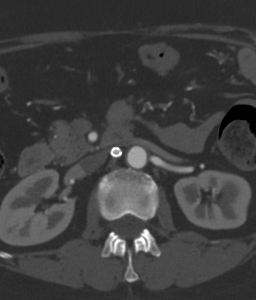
CT angiography of the abdomen, axial slice.
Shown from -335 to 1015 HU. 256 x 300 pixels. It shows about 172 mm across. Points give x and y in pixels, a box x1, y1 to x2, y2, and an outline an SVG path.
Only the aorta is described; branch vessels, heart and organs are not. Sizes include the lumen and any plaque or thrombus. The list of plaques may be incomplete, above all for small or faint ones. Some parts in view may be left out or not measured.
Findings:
Abdominal aorta outline M133 146L142 147L146 153L144 164L139 168H135L127 161V154Z: no aneurysm, dissection or stenosis, measuring 15 by 13 mm.
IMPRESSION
No aneurysm, dissection or stenosis here.